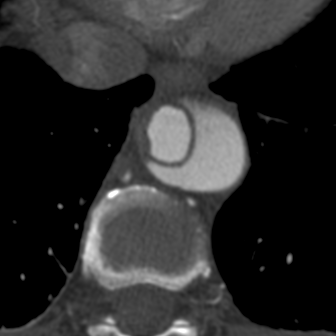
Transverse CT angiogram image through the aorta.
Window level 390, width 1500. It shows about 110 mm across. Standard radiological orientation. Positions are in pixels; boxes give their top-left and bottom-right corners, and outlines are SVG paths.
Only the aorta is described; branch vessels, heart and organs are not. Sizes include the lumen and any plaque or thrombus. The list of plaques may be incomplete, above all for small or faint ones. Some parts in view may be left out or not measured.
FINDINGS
Aorta x1=147 y1=101 x2=246 y2=192: dissection, 35 x 30 mm. True lumen: outline M161 105L182 109L191 126V142L182 159L160 158L158 153L149 150L147 124Z, along the right anterior wall. False lumen: (x=217, y=137), along the left anterior wall, about 590 HU.
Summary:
Dissection of the aorta.